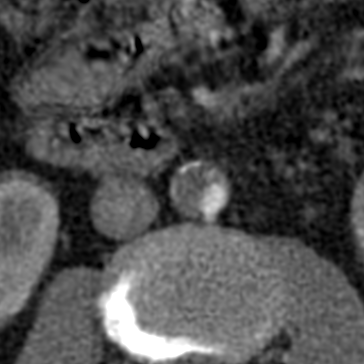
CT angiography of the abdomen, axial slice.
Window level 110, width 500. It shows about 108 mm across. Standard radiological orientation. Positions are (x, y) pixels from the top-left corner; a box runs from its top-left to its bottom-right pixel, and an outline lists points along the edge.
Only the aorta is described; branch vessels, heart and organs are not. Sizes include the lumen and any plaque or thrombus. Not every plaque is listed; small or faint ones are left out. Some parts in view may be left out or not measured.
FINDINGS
Abdominal aorta (165, 166)-(225, 217): narrowed lumen (stenosis), 19 x 15 mm. Lumen: outline (212, 184) (223, 185) (225, 201) (207, 217) (199, 203), on the left posterior side, taking 25% of the vessel's area. Non-calcified plaque or thrombus: outline (193, 166) (216, 166) (225, 175) (224, 183) (211, 183) (205, 189) (197, 215) (184, 212) (183, 204) (172, 193) (174, 176), about 30 HU.
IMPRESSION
Stenosis of the abdominal aorta.